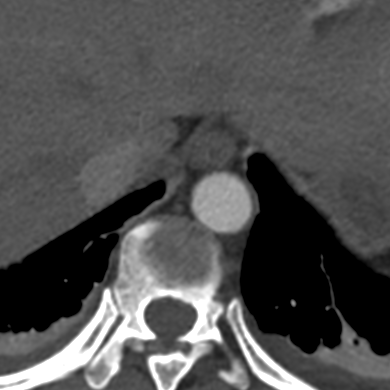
CT angiogram of the aorta, axial slice.
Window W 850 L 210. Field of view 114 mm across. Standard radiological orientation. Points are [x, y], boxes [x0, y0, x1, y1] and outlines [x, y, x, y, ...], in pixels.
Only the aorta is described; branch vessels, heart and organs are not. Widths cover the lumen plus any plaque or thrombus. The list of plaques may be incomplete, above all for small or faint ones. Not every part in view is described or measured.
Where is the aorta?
[192, 173, 251, 232].
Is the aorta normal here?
Not aneurysmal, dissected or narrowed.
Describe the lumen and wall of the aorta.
Contrast-filled lumen: near 320 HU.
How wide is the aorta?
About 17 mm across.